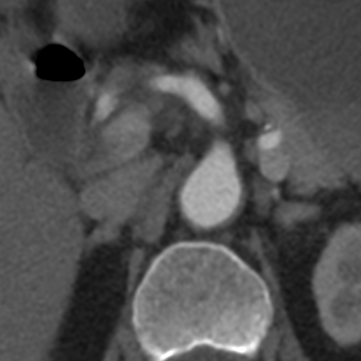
Axial CT angiography image of the abdomen.
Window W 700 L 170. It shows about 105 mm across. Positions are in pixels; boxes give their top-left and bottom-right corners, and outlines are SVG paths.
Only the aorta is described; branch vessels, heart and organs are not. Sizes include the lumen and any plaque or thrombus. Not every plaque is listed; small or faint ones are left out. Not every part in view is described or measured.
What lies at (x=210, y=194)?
Lumen of the abdominal aorta.
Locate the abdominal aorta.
x1=181 y1=164 x2=238 y2=225.
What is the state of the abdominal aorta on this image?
No aneurysm, dissection or stenosis.
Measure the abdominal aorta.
Measuring 19 by 16 mm.
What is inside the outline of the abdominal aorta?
Lumen: near 290 HU.